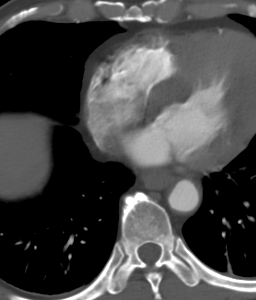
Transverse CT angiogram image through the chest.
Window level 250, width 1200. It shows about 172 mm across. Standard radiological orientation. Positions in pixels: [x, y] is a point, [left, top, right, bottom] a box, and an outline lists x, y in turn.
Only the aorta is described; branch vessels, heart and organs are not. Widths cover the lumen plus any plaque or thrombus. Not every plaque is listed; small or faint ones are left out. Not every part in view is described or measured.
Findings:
Descending aorta [168, 180, 197, 210]: not aneurysmal, dissected or narrowed, diameter about 21 mm. Patent lumen: near 470 HU. Non-calcified wall material: [172, 186], on the right anterior side, near 60 HU.
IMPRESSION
No aneurysm, dissection or stenosis here. Atherosclerosis, with non-calcified plaque or thrombus.